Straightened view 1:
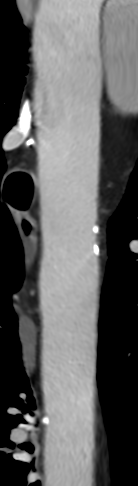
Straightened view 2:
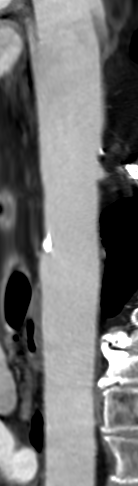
CT angiography: the aorta straightened along its center line, two perpendicular views.
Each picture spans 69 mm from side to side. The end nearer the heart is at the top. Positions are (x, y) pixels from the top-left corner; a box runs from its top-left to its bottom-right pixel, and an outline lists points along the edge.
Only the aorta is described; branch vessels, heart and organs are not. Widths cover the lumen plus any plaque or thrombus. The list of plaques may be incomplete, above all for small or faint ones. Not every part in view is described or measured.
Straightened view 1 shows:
Aorta from the ascending part to the descending thoracic part outline (38, 0) (103, 0) (105, 6) (99, 15) (95, 222) (99, 284) (91, 485) (44, 485) (43, 328) (38, 286) (43, 241) (32, 41): single lumen, without aneurysm or stenosis, up to about 34 mm wide on this picture. Wall calcification: (46, 420); (95, 229); (96, 249).
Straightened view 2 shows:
Aorta from the ascending part to the descending thoracic part outline (33, 0) (95, 0) (98, 13) (103, 92) (100, 144) (103, 148) (98, 160) (100, 176) (96, 181) (99, 287) (93, 367) (96, 400) (92, 435) (95, 448) (93, 485) (44, 484) (45, 375) (40, 328) (39, 257) (45, 226) (33, 74) (39, 25): no aneurysm, dissection or stenosis, up to about 34 mm wide on this picture. Wall calcification: (47, 245); (100, 150).
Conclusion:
No aneurysm, dissection or stenosis here. Atherosclerosis, with calcified plaque.